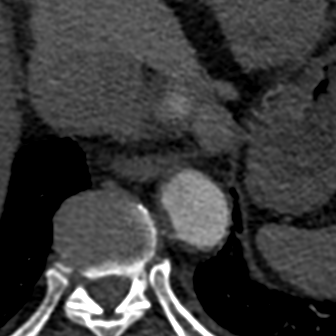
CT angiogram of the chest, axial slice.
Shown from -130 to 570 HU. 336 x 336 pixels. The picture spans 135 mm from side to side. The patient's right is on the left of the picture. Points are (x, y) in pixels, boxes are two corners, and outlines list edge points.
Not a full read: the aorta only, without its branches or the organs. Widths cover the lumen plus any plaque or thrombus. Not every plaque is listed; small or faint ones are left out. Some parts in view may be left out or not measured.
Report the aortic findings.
Descending thoracic aorta (161, 172)-(227, 245): no aneurysm, dissection or stenosis, short axis about 25 mm (oblique cut). Contrast-filled lumen: near 260 HU. Non-calcified wall material: (165, 215), on the right side, near 50 HU.